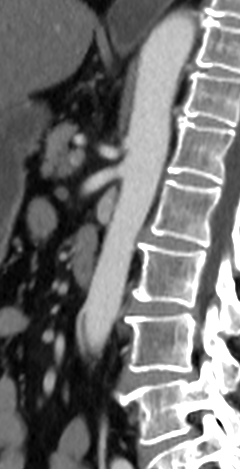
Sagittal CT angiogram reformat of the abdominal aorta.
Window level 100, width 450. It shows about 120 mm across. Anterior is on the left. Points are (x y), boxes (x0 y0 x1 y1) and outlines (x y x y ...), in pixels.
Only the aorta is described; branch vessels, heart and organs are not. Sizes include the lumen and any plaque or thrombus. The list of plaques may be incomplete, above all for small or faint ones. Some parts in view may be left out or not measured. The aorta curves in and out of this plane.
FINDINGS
Aorta from the descending thoracic part to the abdominal part outline (172 13 187 13 187 17 193 19 194 40 180 70 183 77 176 85 171 103 167 154 154 197 135 237 120 307 100 349 91 350 84 337 84 306 122 186 121 164 125 158 125 137 133 108 137 64 151 31): no aneurysm, dissection or stenosis, up to about 22 mm wide on this picture.
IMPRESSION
No aneurysm, dissection or stenosis here.